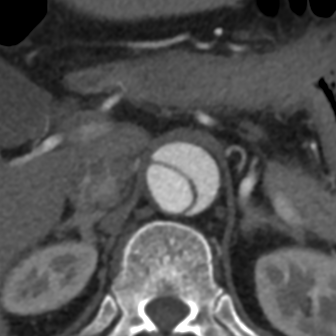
CT angiogram of the aorta, axial slice.
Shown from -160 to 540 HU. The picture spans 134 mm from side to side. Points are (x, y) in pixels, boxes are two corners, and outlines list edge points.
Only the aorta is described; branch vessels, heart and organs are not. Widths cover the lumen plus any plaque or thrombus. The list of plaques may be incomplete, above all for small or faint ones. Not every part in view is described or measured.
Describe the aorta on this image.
Aorta: (148, 144)-(218, 212)
- finding: dissected, with a true and a false lumen
- size: 29 x 28 mm
- true lumen: (163, 184), along the right posterior wall, about 360 HU
- false lumen: (195, 164), along the left anterior wall, about 330 HU